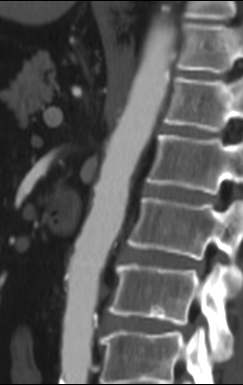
Sagittal CT angiography reformat of the abdominal aorta.
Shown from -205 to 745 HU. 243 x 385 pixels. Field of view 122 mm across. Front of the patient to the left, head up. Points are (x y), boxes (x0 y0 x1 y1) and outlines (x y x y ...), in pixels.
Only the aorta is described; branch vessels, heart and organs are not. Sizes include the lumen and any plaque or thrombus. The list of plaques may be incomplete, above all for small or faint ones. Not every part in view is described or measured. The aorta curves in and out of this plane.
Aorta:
Aorta from the diaphragm to the abdominal part outline (156 25 167 25 174 33 166 91 130 175 121 236 97 286 96 329 87 378 85 383 58 383 62 376 61 320 66 297 60 283 65 281 65 255 86 222 85 208 93 201 106 146): not aneurysmal, dissected or narrowed, greatest width here about 21 mm. Non-calcified plaque or thrombus: outline (70 246 73 247 73 252 69 258 67 271 64 273 65 255); (88 207). Calcified plaque: (61 382); (166 75).
Conclusion:
No aneurysm, dissection or stenosis here. Atherosclerosis, with calcified and non-calcified wall material.